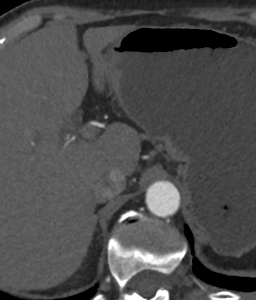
Axial CT angiography image of the aorta.
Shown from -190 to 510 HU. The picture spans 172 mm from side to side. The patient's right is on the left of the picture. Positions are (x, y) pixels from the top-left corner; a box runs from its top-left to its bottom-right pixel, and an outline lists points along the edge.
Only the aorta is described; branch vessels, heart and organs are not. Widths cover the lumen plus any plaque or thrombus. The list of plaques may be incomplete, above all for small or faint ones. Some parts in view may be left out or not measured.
Findings:
Aorta (147, 183)-(178, 215): no aneurysm, dissection or stenosis, diameter about 22 mm. Lumen: about 340 HU.
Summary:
No aneurysm, dissection or stenosis here.